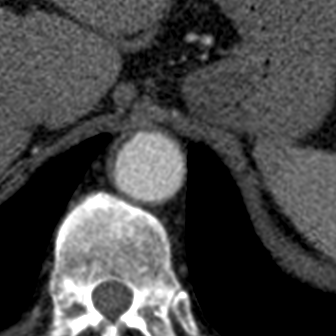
Axial CT angiography image of the aorta.
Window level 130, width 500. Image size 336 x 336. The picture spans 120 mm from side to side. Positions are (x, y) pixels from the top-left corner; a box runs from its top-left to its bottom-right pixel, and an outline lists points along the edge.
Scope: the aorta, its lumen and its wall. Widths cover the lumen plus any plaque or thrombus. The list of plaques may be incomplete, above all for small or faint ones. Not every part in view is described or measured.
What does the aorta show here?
Aorta (108, 132)-(183, 200): not aneurysmal, dissected or narrowed, 28 x 24 mm. Non-calcified wall material: (115, 149), on the right anterior side.